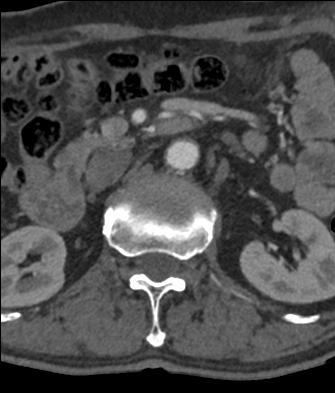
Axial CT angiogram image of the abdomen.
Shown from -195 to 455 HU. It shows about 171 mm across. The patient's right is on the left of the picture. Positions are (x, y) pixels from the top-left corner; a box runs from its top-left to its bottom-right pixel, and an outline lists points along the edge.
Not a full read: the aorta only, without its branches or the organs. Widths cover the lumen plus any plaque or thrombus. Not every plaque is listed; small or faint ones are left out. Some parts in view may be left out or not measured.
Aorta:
Abdominal aorta outline (176, 143) (189, 143) (195, 148) (195, 158) (189, 167) (177, 168) (168, 160) (169, 149): single lumen, without aneurysm or stenosis, diameter about 14 mm. Contrast-filled lumen: near 260 HU.
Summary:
No aneurysm, dissection or stenosis here.